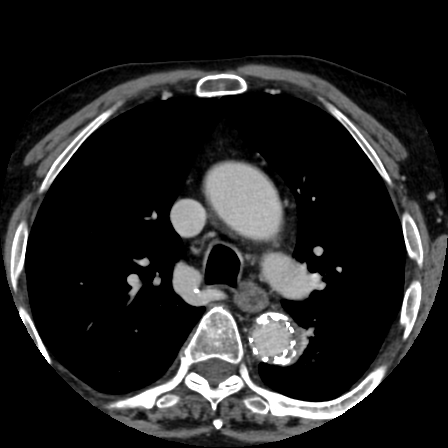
Transverse CT image through the chest.
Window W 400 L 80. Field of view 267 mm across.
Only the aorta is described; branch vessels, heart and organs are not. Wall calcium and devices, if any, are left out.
In view: ascending aorta and descending thoracic aorta.
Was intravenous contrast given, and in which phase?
This is a venous-phase CT. Attenuation in the aorta is near 160 HU.